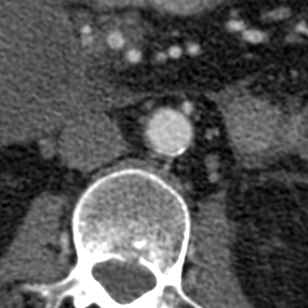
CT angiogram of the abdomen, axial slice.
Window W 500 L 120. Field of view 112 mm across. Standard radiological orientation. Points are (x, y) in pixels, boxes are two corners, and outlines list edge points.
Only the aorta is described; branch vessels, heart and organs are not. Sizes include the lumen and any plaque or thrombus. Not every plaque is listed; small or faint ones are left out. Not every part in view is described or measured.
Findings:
Abdominal aorta (148, 109)-(191, 156): single lumen, without aneurysm or stenosis, diameter about 16 mm.
IMPRESSION
No aneurysm, dissection or stenosis here.